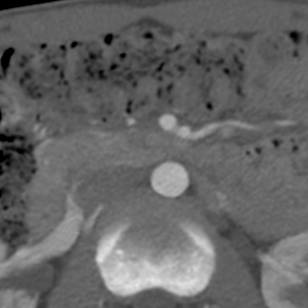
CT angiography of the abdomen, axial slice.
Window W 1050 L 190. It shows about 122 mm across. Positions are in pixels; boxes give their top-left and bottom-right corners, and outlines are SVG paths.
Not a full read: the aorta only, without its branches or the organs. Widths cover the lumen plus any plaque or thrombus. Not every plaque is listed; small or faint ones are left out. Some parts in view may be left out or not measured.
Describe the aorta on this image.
Abdominal aorta x1=152 y1=162 x2=186 y2=195: normal, 14 x 13 mm. Patent lumen: about 370 HU.